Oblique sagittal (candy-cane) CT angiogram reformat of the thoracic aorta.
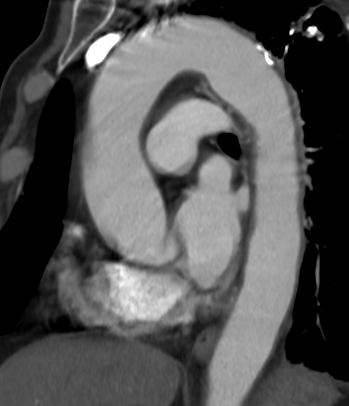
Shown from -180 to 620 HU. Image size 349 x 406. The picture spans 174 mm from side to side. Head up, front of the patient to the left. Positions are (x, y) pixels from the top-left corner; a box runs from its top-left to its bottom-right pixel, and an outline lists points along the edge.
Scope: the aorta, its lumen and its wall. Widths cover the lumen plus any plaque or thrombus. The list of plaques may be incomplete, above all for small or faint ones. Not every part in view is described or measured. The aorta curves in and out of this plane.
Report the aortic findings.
Aorta from the ascending part to the diaphragm (84, 19)-(301, 405): wider than usual in the descending part, greatest width here about 31 mm. Non-calcified wall material: (291, 102). Calcified plaque: (269, 61).